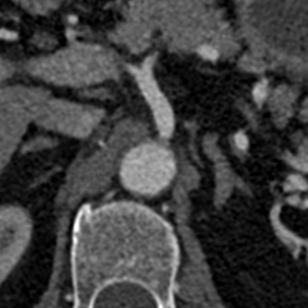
Axial CT angiography image of the aorta.
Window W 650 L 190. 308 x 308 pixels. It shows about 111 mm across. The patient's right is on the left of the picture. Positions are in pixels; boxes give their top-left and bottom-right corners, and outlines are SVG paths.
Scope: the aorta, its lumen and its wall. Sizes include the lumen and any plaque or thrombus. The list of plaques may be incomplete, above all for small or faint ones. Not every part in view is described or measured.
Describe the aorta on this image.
Aorta: outline M146 141L165 145L174 158V176L156 194H136L121 182L119 175L121 159L133 147Z
- finding: single lumen, without aneurysm or stenosis
- size: diameter about 20 mm